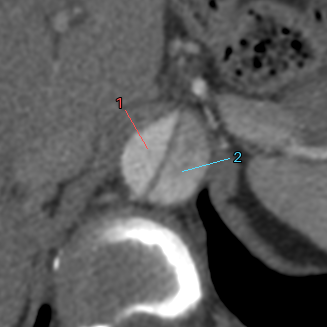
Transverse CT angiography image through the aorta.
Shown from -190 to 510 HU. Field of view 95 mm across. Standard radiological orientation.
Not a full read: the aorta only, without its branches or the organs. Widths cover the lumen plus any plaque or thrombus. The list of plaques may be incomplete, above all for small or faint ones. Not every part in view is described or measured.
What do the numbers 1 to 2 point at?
1. True lumen of the aorta.
2. False lumen of the aorta.
Dissection of the aorta.